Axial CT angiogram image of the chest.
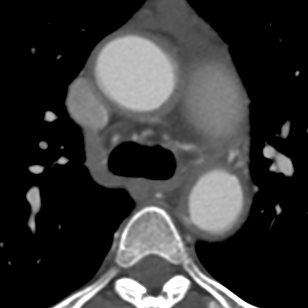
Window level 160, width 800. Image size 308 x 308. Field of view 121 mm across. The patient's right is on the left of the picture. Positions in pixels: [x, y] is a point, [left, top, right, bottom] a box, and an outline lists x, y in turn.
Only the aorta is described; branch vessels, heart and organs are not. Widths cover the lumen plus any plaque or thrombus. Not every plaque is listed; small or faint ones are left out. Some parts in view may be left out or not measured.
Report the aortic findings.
Ascending aorta outline [127, 35, 148, 40, 172, 64, 172, 92, 160, 106, 153, 109, 138, 111, 119, 104, 100, 87, 96, 78, 96, 62, 100, 52, 112, 40]: not aneurysmal, dissected or narrowed, measuring 33 by 28 mm. Contrast-filled lumen: about 350 HU.
Descending aorta outline [211, 171, 224, 171, 232, 175, 242, 194, 242, 204, 235, 220, 222, 232, 200, 228, 190, 219, 190, 194, 193, 187]: not aneurysmal, dissected or narrowed, short axis about 21 mm (oblique cut).